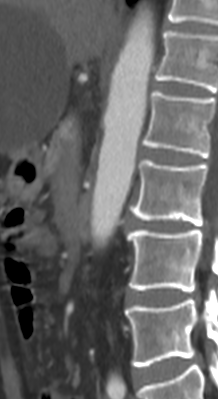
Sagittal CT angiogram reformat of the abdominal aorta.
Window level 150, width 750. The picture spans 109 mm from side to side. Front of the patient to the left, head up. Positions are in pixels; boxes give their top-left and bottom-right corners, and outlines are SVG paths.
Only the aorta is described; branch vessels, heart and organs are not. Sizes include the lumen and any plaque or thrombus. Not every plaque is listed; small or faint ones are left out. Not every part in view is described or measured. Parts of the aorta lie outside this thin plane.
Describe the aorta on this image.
Aorta from the diaphragm to the abdominal part outline M142 16H148L151 29L149 34L151 61L145 84L144 114L136 139L134 166L118 217L110 232L108 235H96L93 228L94 189L105 137V114L109 105L112 74L128 42L130 31Z: no aneurysm, dissection or stenosis, only partly in this plane.